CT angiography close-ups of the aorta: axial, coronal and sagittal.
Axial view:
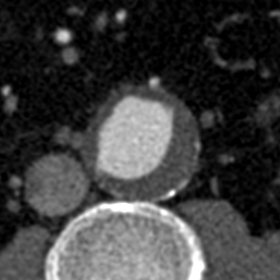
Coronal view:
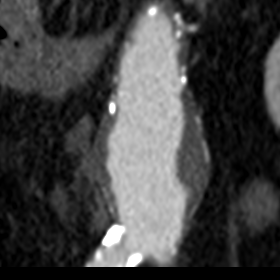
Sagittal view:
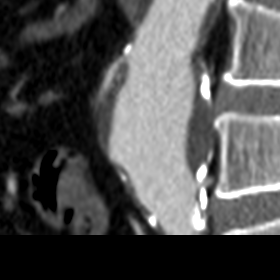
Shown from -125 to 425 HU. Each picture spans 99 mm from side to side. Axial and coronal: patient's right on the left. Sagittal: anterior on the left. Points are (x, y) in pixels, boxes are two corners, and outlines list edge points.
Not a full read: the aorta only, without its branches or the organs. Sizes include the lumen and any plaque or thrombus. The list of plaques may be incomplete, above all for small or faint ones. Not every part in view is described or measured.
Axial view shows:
Abdominal aorta outline (137, 85) (156, 86) (173, 94) (191, 112) (198, 128) (200, 148) (195, 168) (187, 184) (165, 200) (120, 200) (97, 184) (83, 159) (81, 140) (91, 111) (108, 94): aneurysmal dilatation, measuring 42 by 41 mm. Patent lumen: outline (129, 97) (156, 102) (169, 109) (172, 125) (166, 150) (157, 166) (149, 173) (126, 179) (98, 169) (97, 161) (100, 131) (114, 113) (114, 108). Non-calcified plaque or thrombus: (179, 159), around most of the circumference. Calcified plaque: (171, 193), on the left posterior side.
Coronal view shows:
Abdominal aorta outline (168, 12) (177, 20) (175, 34) (188, 46) (188, 89) (209, 152) (206, 188) (173, 255) (182, 264) (87, 266) (115, 222) (91, 165) (115, 90) (112, 67) (129, 28) (145, 24) (173, 38): aneurysmal dilatation, up to about 38 mm wide on this picture. Patent lumen: (146, 150). Non-calcified plaque or thrombus: (102, 154); (192, 165). Calcified plaque: (111, 234); (112, 108); (134, 260).
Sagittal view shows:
Abdominal aorta outline (150, 0) (164, 0) (198, 27) (201, 20) (209, 27) (199, 58) (208, 74) (216, 131) (202, 181) (207, 217) (198, 234) (155, 228) (95, 139) (125, 46): aneurysm, greatest width here about 39 mm. Patent lumen: (152, 118). Non-calcified plaque or thrombus: (104, 130); (199, 131). Calcified plaque: (152, 220); (201, 173); (205, 89).
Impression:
Aneurysm of the abdominal aorta. Calcified and non-calcified wall material.